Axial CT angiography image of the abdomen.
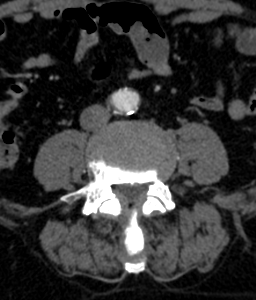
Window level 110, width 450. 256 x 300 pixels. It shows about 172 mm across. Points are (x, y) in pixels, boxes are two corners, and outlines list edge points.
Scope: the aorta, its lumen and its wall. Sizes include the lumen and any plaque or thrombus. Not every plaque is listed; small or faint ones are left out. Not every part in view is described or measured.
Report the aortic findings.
Abdominal aorta: outline (123, 88) (131, 89) (138, 95) (139, 103) (137, 109) (131, 114) (117, 114) (111, 109) (109, 104) (111, 95) (115, 91)
- finding: no aneurysm, dissection or stenosis
- size: about 20 mm across
- lumen: outline (119, 89) (127, 89) (138, 95) (138, 102) (134, 106) (134, 109) (130, 109) (131, 105) (127, 102) (127, 99) (122, 99) (122, 105) (126, 110) (121, 114) (111, 103) (112, 95)
- wall calcification: (131, 112), along the left posterior wall